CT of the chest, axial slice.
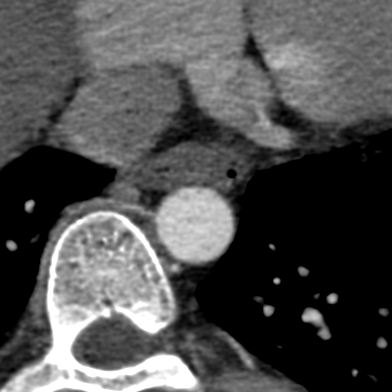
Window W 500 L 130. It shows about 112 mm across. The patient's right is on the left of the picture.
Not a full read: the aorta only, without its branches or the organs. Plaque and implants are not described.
Aortic parts shown: descending thoracic aorta.
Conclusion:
Contrast-enhanced, arterial phase. Attenuation in the aorta is near 260 HU. Normal aorta.